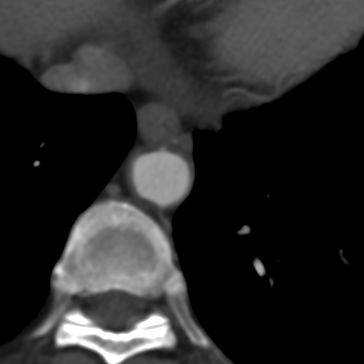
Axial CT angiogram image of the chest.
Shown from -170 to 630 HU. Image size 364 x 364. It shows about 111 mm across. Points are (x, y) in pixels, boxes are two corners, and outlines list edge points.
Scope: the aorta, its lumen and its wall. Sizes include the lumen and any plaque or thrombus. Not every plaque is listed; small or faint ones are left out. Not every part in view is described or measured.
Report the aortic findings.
Descending thoracic aorta: (127, 145)-(190, 203)
- finding: not aneurysmal, dissected or narrowed
- size: measuring 20 by 18 mm
- contrast-filled lumen: (162, 177), near 310 HU
- non-calcified wall material: (148, 149), on the right anterior side